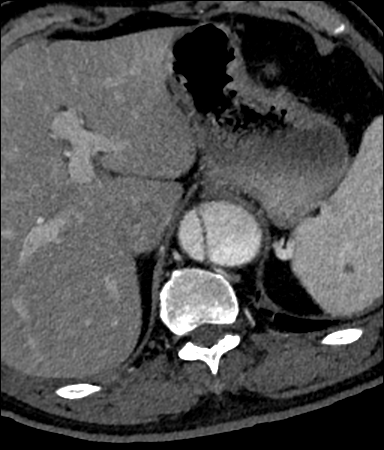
Transverse CT angiography image through the chest.
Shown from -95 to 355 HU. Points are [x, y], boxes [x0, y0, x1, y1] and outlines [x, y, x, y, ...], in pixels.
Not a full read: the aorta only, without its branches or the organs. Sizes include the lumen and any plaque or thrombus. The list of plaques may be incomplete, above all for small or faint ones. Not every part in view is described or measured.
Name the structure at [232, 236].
False lumen of the descending aorta.
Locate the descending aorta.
Outline [223, 200, 235, 206, 241, 206, 251, 215, 261, 229, 261, 235, 258, 251, 250, 261, 217, 270, 212, 263, 191, 257, 180, 245, 177, 234, 180, 221, 186, 212, 204, 203].
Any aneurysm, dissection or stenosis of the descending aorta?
Dissected, with a true and a false lumen.
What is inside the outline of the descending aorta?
True lumen: outline [194, 208, 199, 211, 197, 216, 203, 221, 200, 225, 203, 227, 201, 234, 204, 237, 203, 243, 206, 254, 202, 261, 189, 255, 180, 245, 177, 234, 180, 231, 180, 221, 183, 216], on the right side. False lumen: [232, 236], along the left wall, near 220 HU.